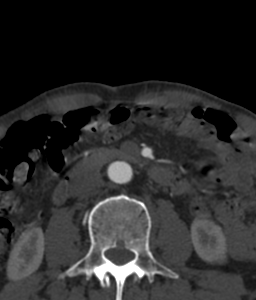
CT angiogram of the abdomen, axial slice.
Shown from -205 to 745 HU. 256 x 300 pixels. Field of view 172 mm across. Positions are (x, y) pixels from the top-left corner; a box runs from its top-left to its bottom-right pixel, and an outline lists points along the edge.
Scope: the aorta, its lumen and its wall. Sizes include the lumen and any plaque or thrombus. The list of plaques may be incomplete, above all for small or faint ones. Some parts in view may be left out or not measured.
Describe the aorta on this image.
Abdominal aorta: (108, 161)-(131, 182)
- finding: single lumen, without aneurysm or stenosis
- size: measuring 17 by 15 mm
- contrast-filled lumen: near 440 HU